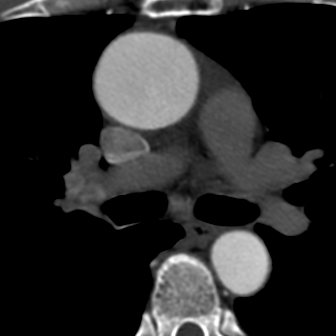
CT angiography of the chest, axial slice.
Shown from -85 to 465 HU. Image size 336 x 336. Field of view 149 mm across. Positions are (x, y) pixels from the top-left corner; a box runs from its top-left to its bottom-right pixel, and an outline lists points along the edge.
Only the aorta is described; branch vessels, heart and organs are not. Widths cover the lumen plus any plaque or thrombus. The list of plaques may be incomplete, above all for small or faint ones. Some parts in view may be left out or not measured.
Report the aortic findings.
Ascending aorta: (94, 31)-(199, 128)
- finding: aneurysm
- size: measuring 47 by 44 mm
- contrast-filled lumen: about 260 HU
Descending thoracic aorta: (212, 230)-(269, 294)
- finding: single lumen, without aneurysm or stenosis
- size: measuring 30 by 25 mm